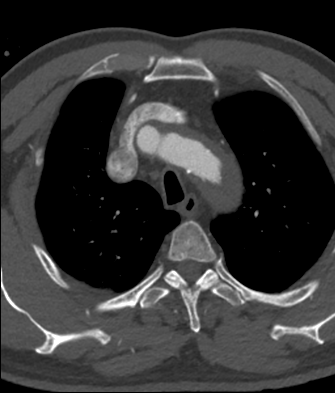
Transverse CT angiography image through the upper chest.
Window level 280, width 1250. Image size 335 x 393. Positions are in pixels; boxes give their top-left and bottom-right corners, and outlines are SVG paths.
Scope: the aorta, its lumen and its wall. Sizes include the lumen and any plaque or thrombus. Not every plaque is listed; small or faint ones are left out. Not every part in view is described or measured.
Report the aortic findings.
Aortic arch: outline M148 121H159L166 124L189 127L205 135L217 145L235 163L239 173L240 195L237 204L230 209H217L208 202L182 167L165 160L155 152L150 154L143 151L136 142V137L143 124Z
- finding: dissected, with a true and a false lumen
- true lumen: outline M144 126L153 127L162 136L173 132L183 138L199 141L219 161V177H216L219 179L218 182L199 177L190 169L171 163L155 152L150 154L143 151L136 142V139L139 130Z, near 510 HU
- false lumen: (x=224, y=195), about 50 HU
- calcified plaque: (x=188, y=171)